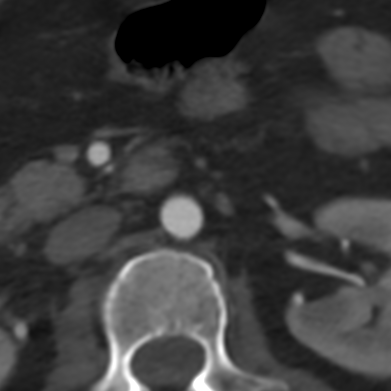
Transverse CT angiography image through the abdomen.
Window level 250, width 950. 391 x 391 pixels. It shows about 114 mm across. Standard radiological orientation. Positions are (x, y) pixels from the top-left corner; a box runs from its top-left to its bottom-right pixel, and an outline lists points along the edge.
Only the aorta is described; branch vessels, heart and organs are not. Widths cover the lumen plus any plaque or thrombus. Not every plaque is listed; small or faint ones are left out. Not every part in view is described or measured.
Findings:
Abdominal aorta (163, 198)-(201, 236): normal, 12 x 11 mm.
IMPRESSION
Normal aorta here.